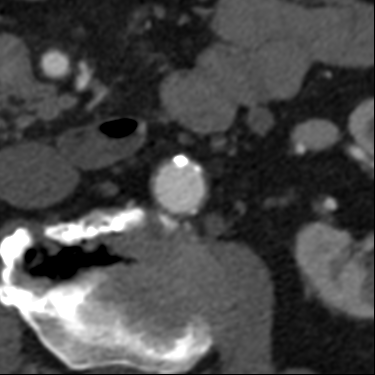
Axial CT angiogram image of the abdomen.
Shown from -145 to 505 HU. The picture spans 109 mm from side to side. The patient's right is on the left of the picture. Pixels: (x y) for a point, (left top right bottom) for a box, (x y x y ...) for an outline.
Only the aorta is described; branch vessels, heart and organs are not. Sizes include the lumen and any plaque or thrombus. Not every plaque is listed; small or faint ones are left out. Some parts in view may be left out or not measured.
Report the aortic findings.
Abdominal aorta: (157 157 202 211)
- finding: no aneurysm, dissection or stenosis
- size: measuring 16 by 13 mm
- patent lumen: (180 188), near 280 HU
- calcified plaque: (181 160), on the anterior side; (196 168), along the left anterior wall